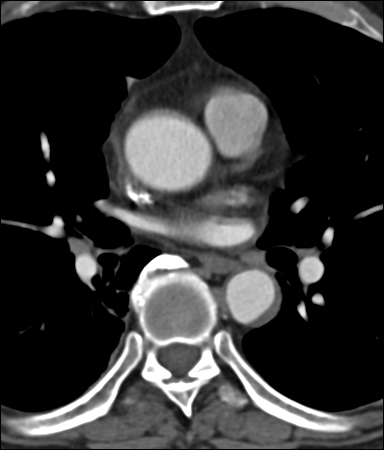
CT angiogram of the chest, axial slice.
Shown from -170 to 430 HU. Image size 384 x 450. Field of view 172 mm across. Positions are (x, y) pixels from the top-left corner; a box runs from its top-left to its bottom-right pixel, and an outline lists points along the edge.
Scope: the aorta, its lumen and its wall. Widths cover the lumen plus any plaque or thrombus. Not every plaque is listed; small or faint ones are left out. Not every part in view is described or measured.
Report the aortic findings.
Ascending aorta: (126, 117)-(209, 188)
- finding: borderline calibre; not dissected or narrowed
- size: measuring 38 by 32 mm
Descending aorta: (227, 272)-(278, 324)
- finding: not aneurysmal, dissected or narrowed
- size: diameter about 24 mm
- non-calcified wall material: outline (275, 294) (278, 294) (278, 308) (275, 314) (263, 323) (251, 324) (251, 321) (272, 303), along the left posterior wall, near 50 HU